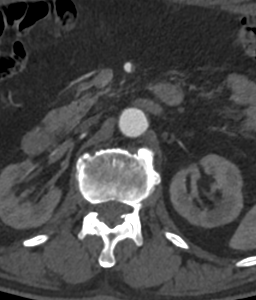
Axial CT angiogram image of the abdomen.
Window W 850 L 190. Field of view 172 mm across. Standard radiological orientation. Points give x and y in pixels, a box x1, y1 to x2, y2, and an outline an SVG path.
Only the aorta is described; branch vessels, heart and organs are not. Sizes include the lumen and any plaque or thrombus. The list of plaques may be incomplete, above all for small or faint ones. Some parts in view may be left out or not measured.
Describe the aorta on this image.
Abdominal aorta x1=119 y1=108 x2=147 y2=136: no aneurysm, dissection or stenosis, measuring 20 by 19 mm. Contrast-filled lumen: near 380 HU.